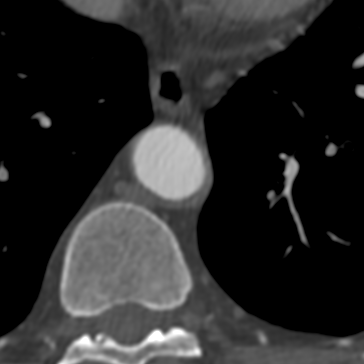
Axial CT angiography image of the chest.
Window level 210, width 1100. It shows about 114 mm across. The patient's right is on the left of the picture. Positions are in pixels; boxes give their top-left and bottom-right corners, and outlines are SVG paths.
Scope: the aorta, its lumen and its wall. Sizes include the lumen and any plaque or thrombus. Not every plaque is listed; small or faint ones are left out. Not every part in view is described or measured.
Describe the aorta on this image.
Descending thoracic aorta: outline M160 127L178 129L199 152L201 181L188 194L164 196L138 176L136 148L149 131Z
- finding: single lumen, without aneurysm or stenosis
- size: 23 x 20 mm
- patent lumen: near 460 HU